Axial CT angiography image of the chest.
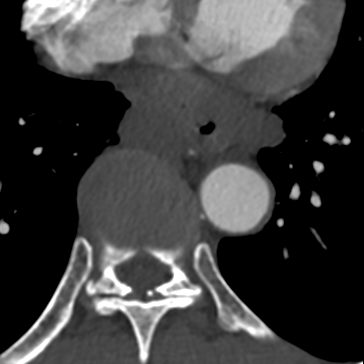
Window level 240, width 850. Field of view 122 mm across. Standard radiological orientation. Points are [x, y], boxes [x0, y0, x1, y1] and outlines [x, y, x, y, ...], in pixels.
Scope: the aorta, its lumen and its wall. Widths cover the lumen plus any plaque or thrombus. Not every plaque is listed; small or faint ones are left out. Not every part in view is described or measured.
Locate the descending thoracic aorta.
[201, 164, 273, 231].
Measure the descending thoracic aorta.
Measuring 25 by 23 mm.
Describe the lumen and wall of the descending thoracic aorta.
Contrast-filled lumen: near 370 HU.
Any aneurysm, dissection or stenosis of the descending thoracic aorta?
Not aneurysmal, dissected or narrowed.